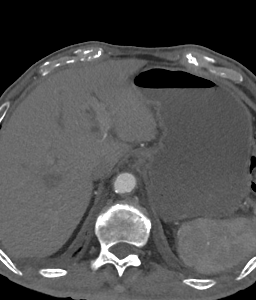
Axial CT angiogram image of the aorta.
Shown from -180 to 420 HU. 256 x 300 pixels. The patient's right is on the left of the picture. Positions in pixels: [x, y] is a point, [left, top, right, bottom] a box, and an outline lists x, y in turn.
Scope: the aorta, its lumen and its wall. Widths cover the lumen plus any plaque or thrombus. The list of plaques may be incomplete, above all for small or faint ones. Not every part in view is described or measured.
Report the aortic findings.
Aorta [112, 173, 136, 197]: no aneurysm, dissection or stenosis. Lumen: outline [126, 173, 133, 177, 134, 185, 129, 191, 125, 190, 123, 192, 119, 192, 119, 190, 115, 188, 115, 182, 118, 176]. Non-calcified wall material: [113, 185], on the right side; outline [135, 185, 136, 188, 134, 192, 127, 197, 121, 197, 116, 194, 123, 193, 125, 191, 129, 192], on the posterior side.